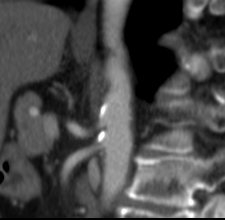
Sagittal CT angiography reformat of the abdominal aorta.
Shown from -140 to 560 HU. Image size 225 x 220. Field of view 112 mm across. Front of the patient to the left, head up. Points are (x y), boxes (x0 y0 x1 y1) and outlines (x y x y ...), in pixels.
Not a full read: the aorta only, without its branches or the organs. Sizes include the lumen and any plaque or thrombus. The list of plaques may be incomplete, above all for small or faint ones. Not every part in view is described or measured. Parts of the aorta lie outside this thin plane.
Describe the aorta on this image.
Descending aorta (100 0 128 48): not aneurysmal, dissected or narrowed, only partly in this plane. Contrast-filled lumen: outline (108 0 125 0 117 27 116 48 108 43 107 38 107 23 110 19). Non-calcified plaque or thrombus: (105 18); (122 32).
Aorta from the diaphragm to the abdominal part (96 58 136 195): not aneurysmal, dissected or narrowed, only partly in this plane. Contrast-filled lumen: outline (111 58 120 59 128 85 128 116 130 118 128 129 131 144 123 182 113 195 108 195 105 190 107 153 103 142 108 135 105 131 107 126 102 125 100 121 109 105 109 101 105 99 112 87 110 77 107 75), about 270 HU. Non-calcified plaque or thrombus: outline (101 65 107 66 106 75 109 77 110 86 100 85 99 68); outline (123 65 131 66 131 86 127 83); (132 102). Wall calcification: (101 135); (103 109).